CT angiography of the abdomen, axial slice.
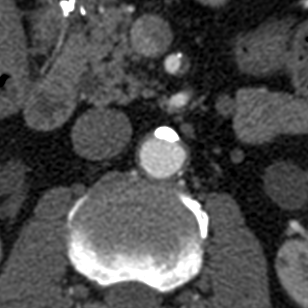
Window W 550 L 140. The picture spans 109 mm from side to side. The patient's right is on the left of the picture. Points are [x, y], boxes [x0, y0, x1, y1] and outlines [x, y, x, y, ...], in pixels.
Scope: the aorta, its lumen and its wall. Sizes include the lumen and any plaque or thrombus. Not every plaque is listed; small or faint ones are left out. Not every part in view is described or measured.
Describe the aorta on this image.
Abdominal aorta: outline [159, 127, 170, 127, 180, 139, 182, 162, 176, 174, 153, 176, 141, 164, 141, 147]
- finding: single lumen, without aneurysm or stenosis
- size: measuring 18 by 15 mm
- contrast-filled lumen: outline [151, 139, 182, 148, 182, 162, 175, 172, 168, 176, 153, 176, 143, 167, 141, 147]
- calcified plaque: [172, 135], on the anterior side